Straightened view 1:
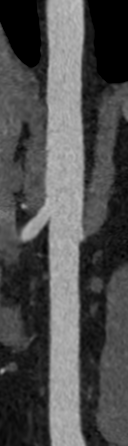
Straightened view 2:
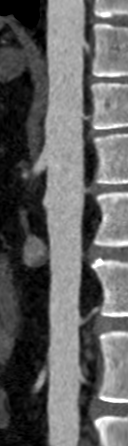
CT angiogram: the aorta straightened along its center line, two perpendicular views.
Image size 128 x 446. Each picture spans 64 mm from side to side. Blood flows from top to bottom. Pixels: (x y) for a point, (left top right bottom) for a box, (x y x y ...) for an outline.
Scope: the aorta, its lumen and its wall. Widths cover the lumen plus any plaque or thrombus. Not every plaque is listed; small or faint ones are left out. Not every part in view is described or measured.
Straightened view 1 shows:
Aorta from the descending thoracic part to the abdominal part outline (48 0 80 0 81 5 79 113 83 168 80 216 84 236 77 245 78 350 76 358 78 364 78 423 84 445 52 445 51 437 50 222 39 218 39 212 46 200 45 180 48 157 46 148 50 59): unremarkable, greatest width here about 19 mm.
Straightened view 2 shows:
Aorta from the descending thoracic part to the abdominal part outline (49 0 81 0 82 8 83 203 79 222 81 249 77 294 80 320 77 364 81 378 76 399 76 445 49 443 51 244 48 211 43 204 48 170 38 166 47 138): unremarkable, up to about 20 mm wide on this picture.
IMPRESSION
Normal aorta here.